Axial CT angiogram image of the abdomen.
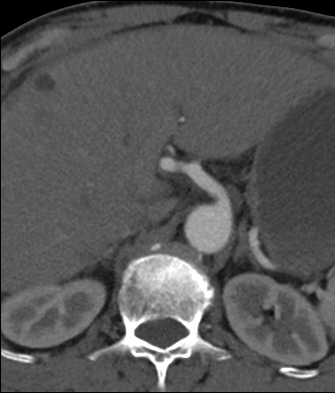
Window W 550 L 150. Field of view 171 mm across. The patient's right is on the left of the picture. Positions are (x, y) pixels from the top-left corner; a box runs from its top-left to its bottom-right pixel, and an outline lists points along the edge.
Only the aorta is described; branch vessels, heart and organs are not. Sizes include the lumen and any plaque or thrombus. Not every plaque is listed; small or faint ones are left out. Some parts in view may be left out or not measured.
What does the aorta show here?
Abdominal aorta (185, 206)-(231, 252): single lumen, without aneurysm or stenosis, diameter about 25 mm. Patent lumen: near 220 HU.